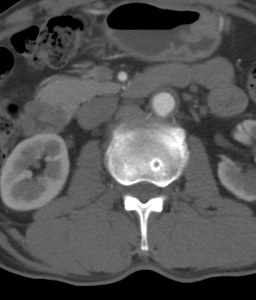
Transverse CT angiography image through the abdomen.
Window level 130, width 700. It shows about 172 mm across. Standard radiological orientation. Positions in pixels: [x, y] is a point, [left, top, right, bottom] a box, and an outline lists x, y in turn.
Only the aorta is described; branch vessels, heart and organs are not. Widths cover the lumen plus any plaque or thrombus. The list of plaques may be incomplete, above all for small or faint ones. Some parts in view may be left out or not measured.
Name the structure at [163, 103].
Lumen of the abdominal aorta.
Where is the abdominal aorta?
[151, 87, 179, 115].
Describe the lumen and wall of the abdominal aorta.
Lumen: outline [163, 92, 168, 93, 173, 98, 174, 106, 167, 114, 159, 115, 155, 112, 153, 107, 153, 99, 156, 95], near 270 HU. Non-calcified wall material: [173, 93], along the left anterior wall, about 40 HU.
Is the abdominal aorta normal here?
Single lumen, without aneurysm or stenosis.
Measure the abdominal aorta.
Diameter about 20 mm.